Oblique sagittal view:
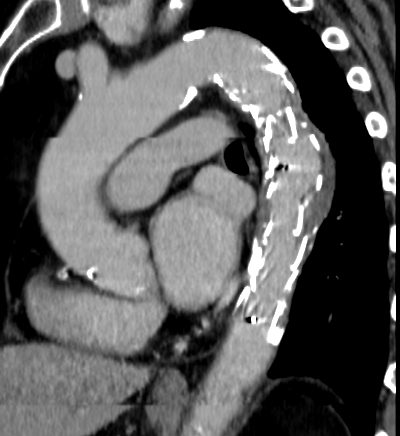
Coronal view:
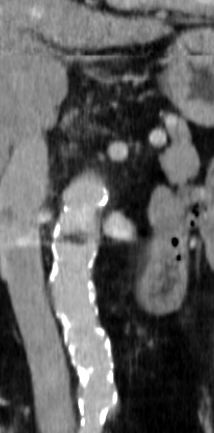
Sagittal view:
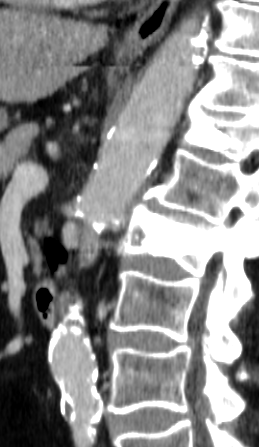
CT of the aorta, lengthwise reformats of the chest and abdomen.
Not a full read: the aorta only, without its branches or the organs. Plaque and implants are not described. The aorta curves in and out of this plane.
This is a venous-phase CT. The aortic blood measures about 160 HU.